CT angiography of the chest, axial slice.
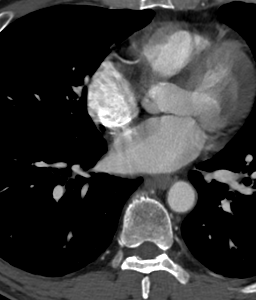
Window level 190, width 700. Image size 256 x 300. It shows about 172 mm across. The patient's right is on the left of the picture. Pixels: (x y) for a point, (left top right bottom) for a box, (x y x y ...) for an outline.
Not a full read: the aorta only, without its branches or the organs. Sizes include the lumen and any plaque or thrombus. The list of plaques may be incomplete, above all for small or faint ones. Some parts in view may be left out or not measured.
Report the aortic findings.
Descending thoracic aorta (168 181 194 211): not aneurysmal, dissected or narrowed, measuring 21 by 18 mm.